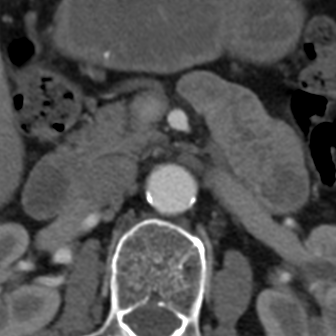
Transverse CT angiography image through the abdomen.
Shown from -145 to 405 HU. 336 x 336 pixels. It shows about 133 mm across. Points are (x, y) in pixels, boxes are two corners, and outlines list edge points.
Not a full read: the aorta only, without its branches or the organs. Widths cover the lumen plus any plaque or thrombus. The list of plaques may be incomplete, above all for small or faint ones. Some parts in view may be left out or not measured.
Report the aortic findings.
Abdominal aorta: (144, 165)-(196, 213)
- finding: no aneurysm, dissection or stenosis
- size: diameter about 20 mm
- wall calcification: (149, 199), along the right posterior wall; (192, 200), on the left posterior side